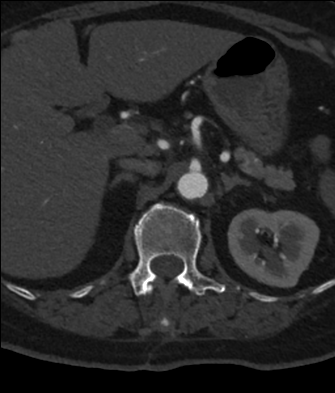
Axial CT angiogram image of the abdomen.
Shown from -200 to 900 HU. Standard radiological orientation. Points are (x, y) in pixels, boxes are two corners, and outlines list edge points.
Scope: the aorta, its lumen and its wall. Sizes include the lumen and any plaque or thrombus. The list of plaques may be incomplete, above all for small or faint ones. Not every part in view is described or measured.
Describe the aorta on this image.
[{"segment": "abdominal aorta", "location": "(178, 172)-(206, 197)", "finding": "not aneurysmal, dissected or narrowed", "lumen": "about 510 HU"}]